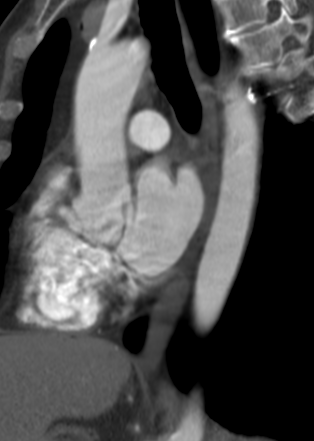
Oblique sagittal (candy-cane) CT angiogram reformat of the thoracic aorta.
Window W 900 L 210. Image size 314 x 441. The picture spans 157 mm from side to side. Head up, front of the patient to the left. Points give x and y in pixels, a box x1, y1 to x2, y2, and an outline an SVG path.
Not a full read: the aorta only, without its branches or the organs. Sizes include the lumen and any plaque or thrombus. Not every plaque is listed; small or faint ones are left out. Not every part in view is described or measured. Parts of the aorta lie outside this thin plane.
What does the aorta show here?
Ascending aorta: x1=75 y1=39 x2=145 y2=117
- finding: not aneurysmal, dissected or narrowed
- size: up to about 29 mm wide on this picture
- wall calcification: (x=91, y=46)
Descending aorta: outline M234 87L241 91L243 96H248L251 101L249 104L251 114L255 121V176L252 202L247 229L233 276L214 319L204 325L198 317L195 292L202 256L219 204L228 136V91L233 90Z
- finding: no aneurysm, dissection or stenosis
- size: up to about 17 mm wide on this picture
Aorta: x1=169 y1=411 x2=202 y2=440
- finding: single lumen, without aneurysm or stenosis
- size: cut off-center by this plane